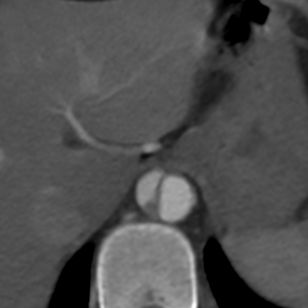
CT angiogram of the aorta, axial slice.
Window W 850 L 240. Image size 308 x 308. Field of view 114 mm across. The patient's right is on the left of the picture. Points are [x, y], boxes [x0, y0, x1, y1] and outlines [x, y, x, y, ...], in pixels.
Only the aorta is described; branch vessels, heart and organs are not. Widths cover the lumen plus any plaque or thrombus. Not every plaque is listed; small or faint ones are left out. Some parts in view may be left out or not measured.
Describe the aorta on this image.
Aorta: [137, 173, 192, 219]
- finding: dissected, with a true and a false lumen
- size: 21 x 16 mm
- true lumen: [174, 199], along the left wall
- false lumen: outline [150, 173, 160, 173, 164, 179, 156, 210, 137, 199, 139, 182], on the right side, near 290 HU